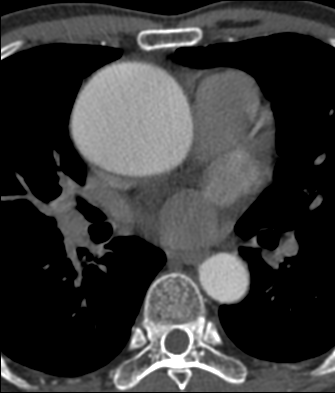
Transverse CT angiogram image through the chest.
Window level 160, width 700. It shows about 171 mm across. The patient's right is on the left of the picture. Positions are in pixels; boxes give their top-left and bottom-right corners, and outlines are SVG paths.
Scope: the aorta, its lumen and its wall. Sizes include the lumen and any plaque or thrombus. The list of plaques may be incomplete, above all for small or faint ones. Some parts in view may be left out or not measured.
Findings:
Ascending aorta outline M126 62L151 64L162 69L175 79L185 96L192 117V140L184 158L168 172L140 177L117 175L91 163L81 153L73 139L72 111L88 81L100 69Z: aneurysm, about 61 mm across. Patent lumen: about 250 HU.
Descending thoracic aorta outline M217 253L235 254L247 270V288L244 294L233 302H219L208 295L199 282V269L203 261Z: not aneurysmal, dissected or narrowed, 27 x 25 mm. Patent lumen: near 320 HU.
Conclusion:
Aneurysm of the ascending aorta.